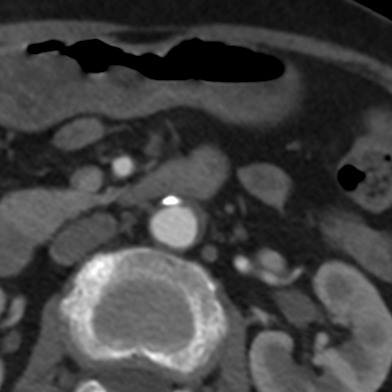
Axial CT angiography image of the abdomen.
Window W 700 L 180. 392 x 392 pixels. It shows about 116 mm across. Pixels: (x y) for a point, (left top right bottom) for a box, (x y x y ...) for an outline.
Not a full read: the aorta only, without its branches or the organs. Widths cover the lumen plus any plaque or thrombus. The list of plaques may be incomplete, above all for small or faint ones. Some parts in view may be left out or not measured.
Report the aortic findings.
Abdominal aorta outline (167 203 187 208 197 222 195 238 187 246 172 246 152 233 152 218): no aneurysm, dissection or stenosis, diameter about 13 mm. Lumen: about 310 HU.